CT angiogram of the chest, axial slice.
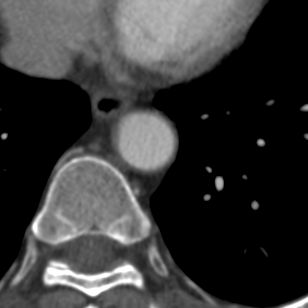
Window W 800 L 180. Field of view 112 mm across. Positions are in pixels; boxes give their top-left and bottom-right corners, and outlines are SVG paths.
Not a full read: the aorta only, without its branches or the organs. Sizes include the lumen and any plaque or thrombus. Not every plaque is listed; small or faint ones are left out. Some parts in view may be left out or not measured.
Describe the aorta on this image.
Descending aorta x1=120 y1=114 x2=173 y2=167: normal, measuring 21 by 19 mm. Lumen: about 300 HU.